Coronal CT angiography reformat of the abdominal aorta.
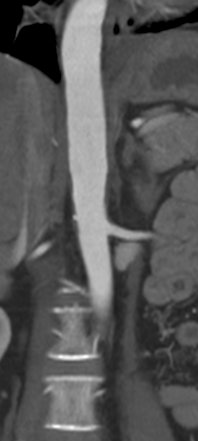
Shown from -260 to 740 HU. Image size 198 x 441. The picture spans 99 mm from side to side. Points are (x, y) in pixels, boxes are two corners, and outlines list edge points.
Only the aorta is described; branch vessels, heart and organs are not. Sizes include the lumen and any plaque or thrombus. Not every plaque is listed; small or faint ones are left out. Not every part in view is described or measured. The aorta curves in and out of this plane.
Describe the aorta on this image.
Aorta from the descending thoracic part to the abdominal part: (62, 0)-(114, 314)
- finding: single lumen, without aneurysm or stenosis
- size: up to about 20 mm wide on this picture